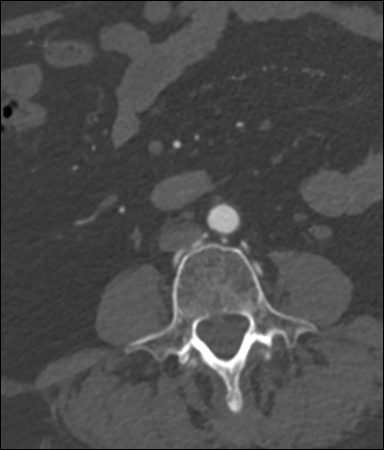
CT angiography of the abdomen, axial slice.
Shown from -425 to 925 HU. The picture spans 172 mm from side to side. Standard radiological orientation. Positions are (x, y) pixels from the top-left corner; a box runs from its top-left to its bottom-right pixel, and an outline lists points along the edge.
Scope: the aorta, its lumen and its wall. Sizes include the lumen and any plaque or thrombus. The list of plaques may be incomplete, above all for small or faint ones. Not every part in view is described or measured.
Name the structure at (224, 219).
Contrast-filled lumen of the abdominal aorta.
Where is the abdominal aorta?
(207, 206)-(237, 233).
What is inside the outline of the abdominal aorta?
Contrast-filled lumen: near 540 HU.
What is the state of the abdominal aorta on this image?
No aneurysm, dissection or stenosis.
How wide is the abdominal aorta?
Measuring 14 by 12 mm.